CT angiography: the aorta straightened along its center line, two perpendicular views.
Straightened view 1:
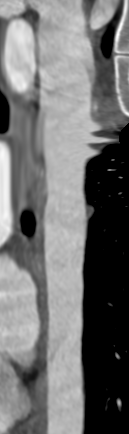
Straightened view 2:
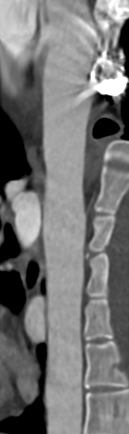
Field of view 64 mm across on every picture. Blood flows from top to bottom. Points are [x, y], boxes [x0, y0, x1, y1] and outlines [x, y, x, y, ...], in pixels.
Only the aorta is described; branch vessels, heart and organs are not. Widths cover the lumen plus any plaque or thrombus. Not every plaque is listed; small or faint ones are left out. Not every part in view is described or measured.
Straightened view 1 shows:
Aorta from the ascending part to the descending thoracic part outline [34, 0, 80, 0, 92, 60, 87, 72, 89, 101, 96, 108, 89, 114, 99, 125, 91, 133, 103, 137, 101, 142, 88, 143, 97, 152, 83, 163, 81, 184, 85, 217, 80, 275, 80, 433, 47, 431, 49, 309, 44, 222, 48, 191, 38, 70, 42, 20]: normal, greatest width here about 25 mm.
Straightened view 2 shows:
Aorta from the ascending part to the descending thoracic part [40, 0, 97, 433]: unremarkable, up to about 27 mm wide on this picture.
Summary:
Normal aorta here.